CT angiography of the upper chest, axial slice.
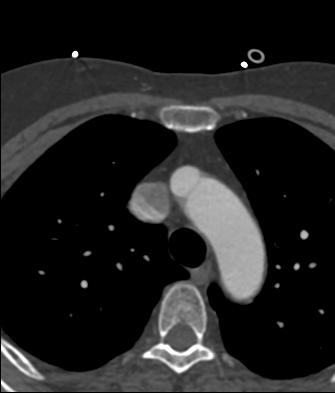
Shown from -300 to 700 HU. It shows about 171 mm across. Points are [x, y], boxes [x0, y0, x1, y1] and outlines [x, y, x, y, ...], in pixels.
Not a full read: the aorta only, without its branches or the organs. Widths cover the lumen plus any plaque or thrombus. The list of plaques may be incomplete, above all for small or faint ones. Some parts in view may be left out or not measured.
Findings:
Aortic arch outline [184, 166, 194, 168, 202, 177, 215, 179, 230, 190, 239, 199, 257, 228, 262, 245, 261, 281, 256, 290, 246, 298, 236, 298, 227, 289, 221, 276, 214, 247, 186, 212, 186, 199, 174, 193, 170, 187, 173, 174]: single lumen, without aneurysm or stenosis, cut lengthwise, about 25 mm wide.
Summary:
No aneurysm, dissection or stenosis here.